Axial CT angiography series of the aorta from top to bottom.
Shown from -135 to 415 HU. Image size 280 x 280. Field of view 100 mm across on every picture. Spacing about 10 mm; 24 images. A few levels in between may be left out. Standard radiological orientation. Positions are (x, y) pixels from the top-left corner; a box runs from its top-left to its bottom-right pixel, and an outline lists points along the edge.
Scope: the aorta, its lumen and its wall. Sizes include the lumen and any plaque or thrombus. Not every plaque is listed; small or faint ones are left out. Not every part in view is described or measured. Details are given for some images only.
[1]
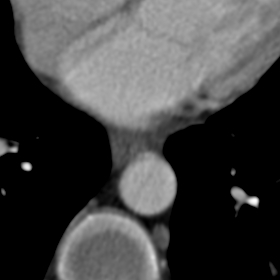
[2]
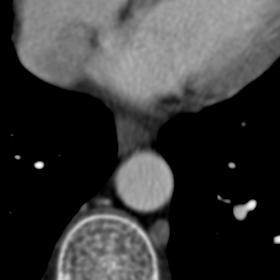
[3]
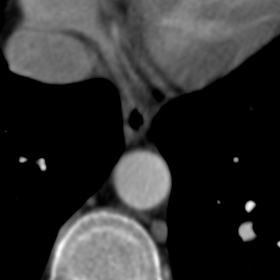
Image 3. Descending aorta (117, 152)-(168, 207): normal, diameter about 19 mm.
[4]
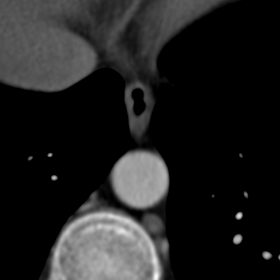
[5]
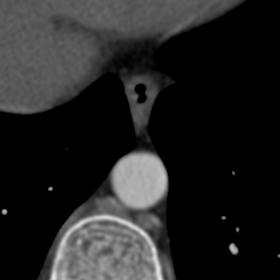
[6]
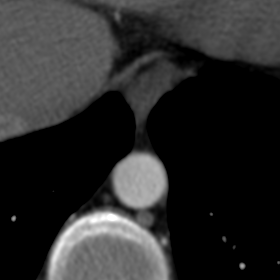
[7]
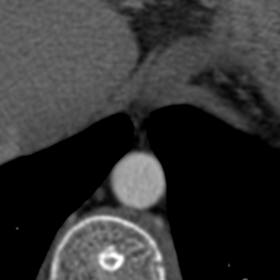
Image 7. Descending aorta (115, 154)-(162, 206): unremarkable, diameter about 18 mm.
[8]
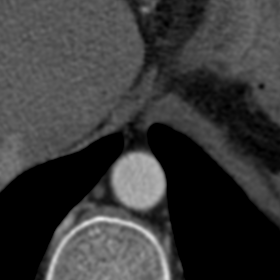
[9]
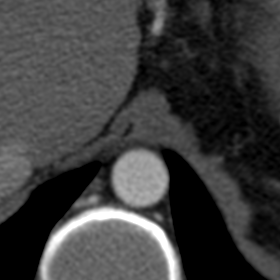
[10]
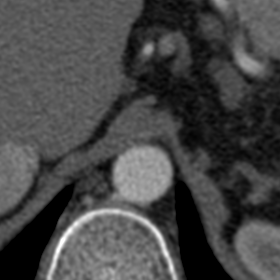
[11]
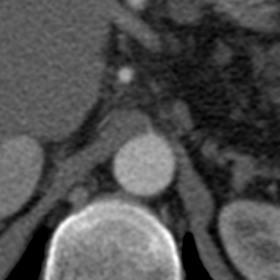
Image 11. Aorta (115, 135)-(172, 192): normal, about 21 mm across.
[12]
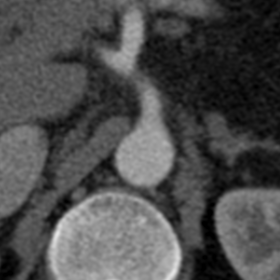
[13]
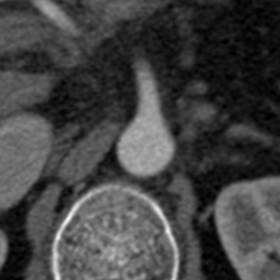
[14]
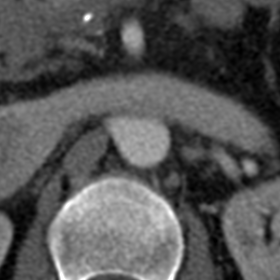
Image 12. Aorta (117, 118)-(170, 183): normal, about 19 mm wide, cut at a slant.
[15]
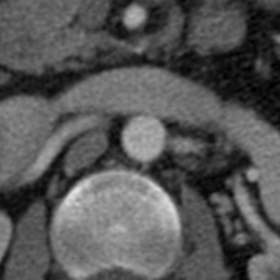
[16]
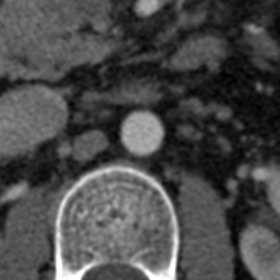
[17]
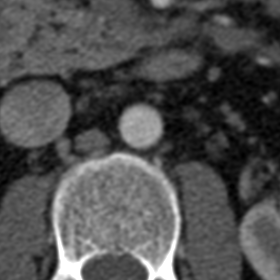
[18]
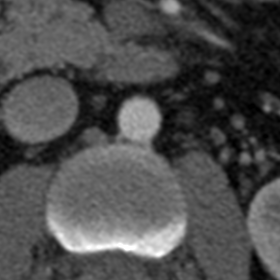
Image 16. Abdominal aorta (122, 113)-(161, 153): normal, measuring 15 by 14 mm.
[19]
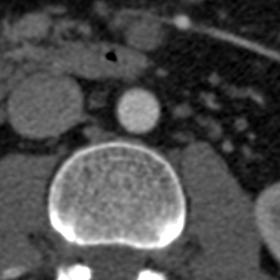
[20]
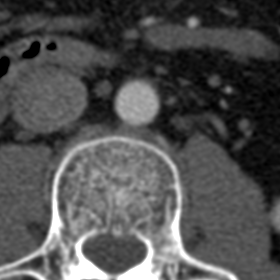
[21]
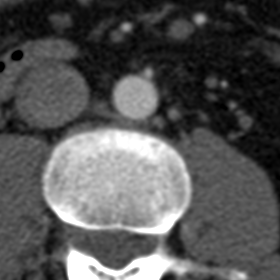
Image 20. Abdominal aorta (117, 83)-(157, 123): unremarkable, measuring 15 by 15 mm.
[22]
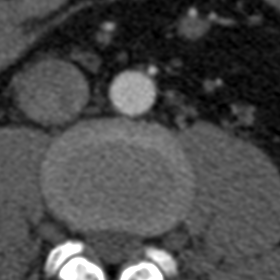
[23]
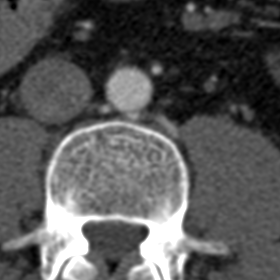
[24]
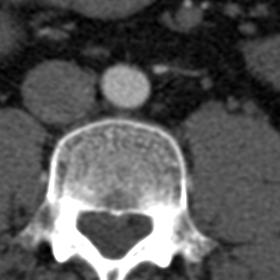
Image 22. Abdominal aorta (111, 73)-(153, 112): normal, diameter about 15 mm.
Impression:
Normal aorta on these images.